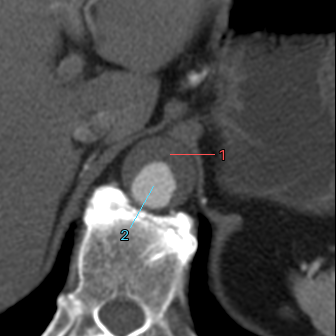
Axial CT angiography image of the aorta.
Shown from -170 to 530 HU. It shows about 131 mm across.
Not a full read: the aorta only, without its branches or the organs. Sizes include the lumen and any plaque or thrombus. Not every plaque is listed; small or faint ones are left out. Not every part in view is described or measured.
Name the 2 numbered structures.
1. Wall thickening in the aorta.
2. Lumen of the aorta.
Non-enhancing wall thickening of the aorta.